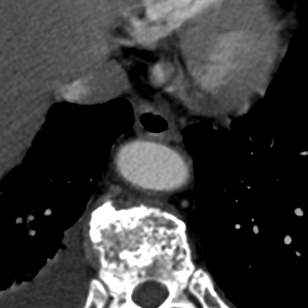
CT angiography of the aorta, axial slice.
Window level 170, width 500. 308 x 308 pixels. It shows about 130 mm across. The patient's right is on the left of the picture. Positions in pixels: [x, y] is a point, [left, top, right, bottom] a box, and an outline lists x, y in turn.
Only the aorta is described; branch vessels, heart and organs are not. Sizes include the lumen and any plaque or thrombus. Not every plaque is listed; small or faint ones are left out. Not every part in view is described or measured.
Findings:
Aorta [118, 142, 193, 190]: not aneurysmal, dissected or narrowed, about 20 mm wide, cut at a slant. Lumen: near 240 HU. Non-calcified plaque or thrombus: [187, 159], along the left wall, about 50 HU.
IMPRESSION
No aneurysm, dissection or stenosis here. Atherosclerosis, with non-calcified plaque or thrombus.